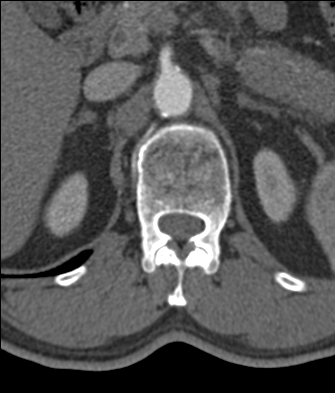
Transverse CT angiogram image through the aorta.
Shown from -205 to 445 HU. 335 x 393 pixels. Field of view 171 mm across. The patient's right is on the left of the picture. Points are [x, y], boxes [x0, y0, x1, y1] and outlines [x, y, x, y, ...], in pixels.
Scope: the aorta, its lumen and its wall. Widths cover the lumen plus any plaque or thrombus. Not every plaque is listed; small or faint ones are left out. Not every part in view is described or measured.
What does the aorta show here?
Aorta outline [172, 67, 177, 67, 189, 81, 193, 92, 193, 102, 189, 110, 181, 117, 166, 118, 158, 114, 152, 106, 151, 92, 160, 75]: no aneurysm, dissection or stenosis, 26 x 22 mm. Lumen: outline [164, 71, 178, 72, 189, 81, 191, 89, 189, 105, 182, 113, 173, 114, 170, 109, 161, 110, 156, 105, 153, 97, 156, 81], about 260 HU. Wall calcification: [165, 114], along the posterior wall.